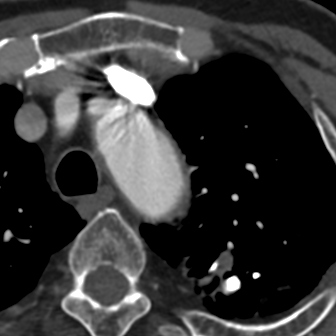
Transverse CT angiogram image through the upper chest.
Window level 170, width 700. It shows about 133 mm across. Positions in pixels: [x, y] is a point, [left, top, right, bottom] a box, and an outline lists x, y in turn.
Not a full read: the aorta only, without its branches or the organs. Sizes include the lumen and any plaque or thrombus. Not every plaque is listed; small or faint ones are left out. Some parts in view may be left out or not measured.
FINDINGS
Aortic arch [99, 102, 186, 218]: not aneurysmal, dissected or narrowed, seen along its length, about 24 mm in width. Lumen: about 310 HU.
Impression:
No aneurysm, dissection or stenosis here.